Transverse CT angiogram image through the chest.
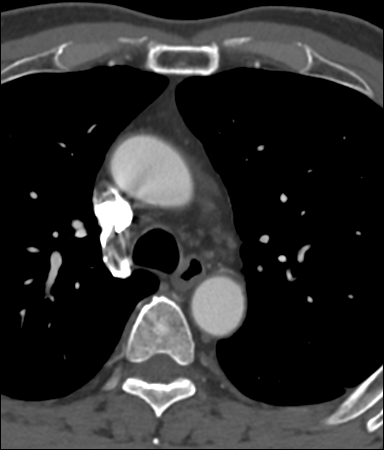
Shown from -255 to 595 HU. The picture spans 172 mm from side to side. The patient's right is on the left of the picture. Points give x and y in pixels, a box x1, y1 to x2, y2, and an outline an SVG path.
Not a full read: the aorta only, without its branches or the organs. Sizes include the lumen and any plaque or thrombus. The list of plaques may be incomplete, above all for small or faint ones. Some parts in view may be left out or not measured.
FINDINGS
Ascending aorta x1=111 y1=135 x2=191 y2=206: no aneurysm, dissection or stenosis, short axis about 28 mm (oblique cut).
Descending aorta x1=192 y1=276 x2=243 y2=335: single lumen, without aneurysm or stenosis, about 25 mm across. Contrast-filled lumen: about 330 HU.
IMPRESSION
No aneurysm, dissection or stenosis here.